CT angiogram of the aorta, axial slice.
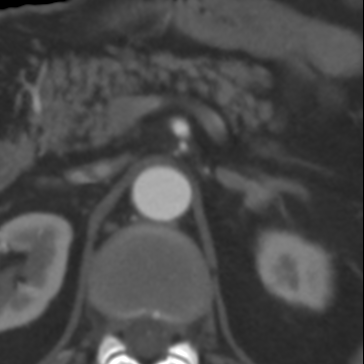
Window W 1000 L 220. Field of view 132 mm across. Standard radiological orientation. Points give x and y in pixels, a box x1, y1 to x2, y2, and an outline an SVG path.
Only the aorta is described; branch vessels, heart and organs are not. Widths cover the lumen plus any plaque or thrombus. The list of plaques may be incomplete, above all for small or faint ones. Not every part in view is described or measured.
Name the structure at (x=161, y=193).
Lumen of the aorta.
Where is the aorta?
Outline M153 167L175 170L189 184V202L173 218L146 216L132 197L138 176Z.
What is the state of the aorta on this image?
Single lumen, without aneurysm or stenosis.
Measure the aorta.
21 x 19 mm.
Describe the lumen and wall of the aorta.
Lumen: about 390 HU.